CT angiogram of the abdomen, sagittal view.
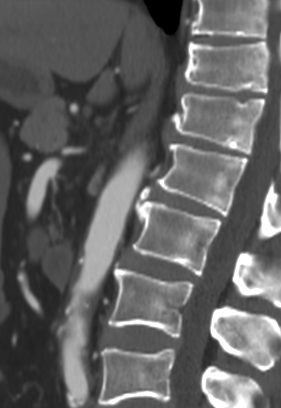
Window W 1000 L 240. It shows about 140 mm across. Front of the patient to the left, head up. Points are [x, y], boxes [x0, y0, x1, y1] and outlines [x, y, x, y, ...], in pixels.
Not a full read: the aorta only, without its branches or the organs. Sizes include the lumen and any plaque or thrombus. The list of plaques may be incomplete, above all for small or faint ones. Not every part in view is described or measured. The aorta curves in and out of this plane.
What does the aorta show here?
Abdominal aorta outline [135, 152, 144, 168, 100, 280, 103, 295, 85, 325, 90, 328, 83, 346, 91, 350, 85, 355, 87, 386, 67, 386, 59, 340, 63, 297, 99, 198]: single lumen, without aneurysm or stenosis, only partly in this plane. Non-calcified wall material: outline [78, 264, 82, 265, 80, 274, 73, 287, 70, 303, 67, 304, 65, 297]; [85, 361]; outline [97, 287, 100, 288, 100, 295, 95, 299, 97, 303, 92, 312, 94, 318, 89, 323, 85, 323, 80, 309, 82, 305, 86, 309, 89, 305, 85, 303, 84, 297, 94, 292].